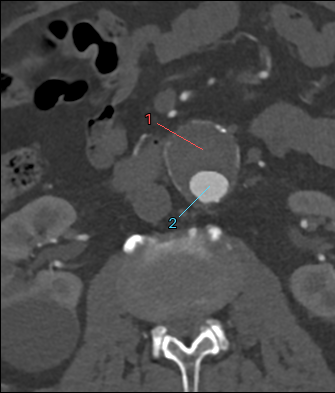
Axial CT angiography image of the abdomen.
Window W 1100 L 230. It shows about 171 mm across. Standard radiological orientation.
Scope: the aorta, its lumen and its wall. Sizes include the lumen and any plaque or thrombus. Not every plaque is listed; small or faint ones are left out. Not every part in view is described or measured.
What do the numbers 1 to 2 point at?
1. Non-calcified plaque or thrombus in the abdominal aorta.
2. Contrast-filled lumen of the abdominal aorta.
Aneurysm of the abdominal aorta. Non-calcified plaque or thrombus.